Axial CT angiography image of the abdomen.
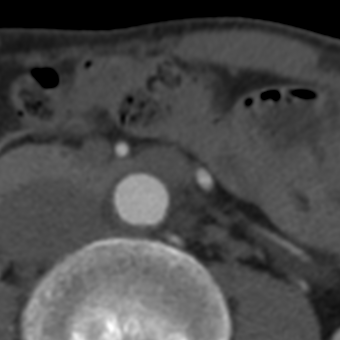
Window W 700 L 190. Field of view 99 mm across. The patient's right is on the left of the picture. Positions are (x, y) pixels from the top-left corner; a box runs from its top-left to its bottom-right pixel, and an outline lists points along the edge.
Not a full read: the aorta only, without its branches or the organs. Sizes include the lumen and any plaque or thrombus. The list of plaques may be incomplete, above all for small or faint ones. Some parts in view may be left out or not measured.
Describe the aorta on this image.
Abdominal aorta: outline (129, 174) (147, 174) (164, 186) (166, 207) (154, 224) (131, 224) (114, 205) (114, 191)
- finding: unremarkable
- size: measuring 16 by 15 mm